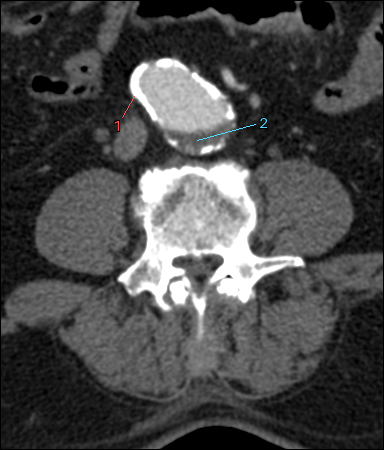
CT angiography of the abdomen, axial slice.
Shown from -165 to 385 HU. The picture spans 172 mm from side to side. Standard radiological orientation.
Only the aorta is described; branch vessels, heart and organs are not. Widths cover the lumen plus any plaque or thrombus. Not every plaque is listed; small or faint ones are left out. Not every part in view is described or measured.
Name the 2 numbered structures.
1. Wall calcification in the abdominal aorta.
2. Non-calcified wall material in the abdominal aorta.
Aneurysm of the abdominal aorta. Calcified and non-calcified wall material.